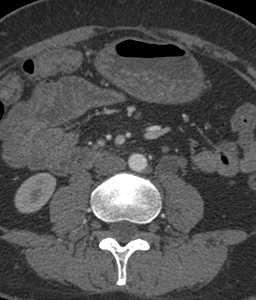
Axial CT angiogram image of the abdomen.
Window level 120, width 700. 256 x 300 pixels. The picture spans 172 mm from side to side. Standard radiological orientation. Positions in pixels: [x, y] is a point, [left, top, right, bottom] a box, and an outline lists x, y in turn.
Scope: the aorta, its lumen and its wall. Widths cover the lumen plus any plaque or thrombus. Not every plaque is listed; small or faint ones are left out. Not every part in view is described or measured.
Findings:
Abdominal aorta [129, 154, 146, 171]: no aneurysm, dissection or stenosis, measuring 13 by 12 mm.
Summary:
No aneurysm, dissection or stenosis here.